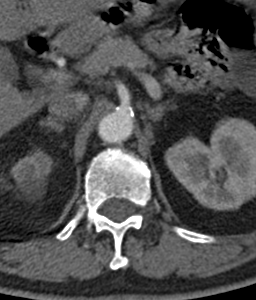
Transverse CT angiogram image through the abdomen.
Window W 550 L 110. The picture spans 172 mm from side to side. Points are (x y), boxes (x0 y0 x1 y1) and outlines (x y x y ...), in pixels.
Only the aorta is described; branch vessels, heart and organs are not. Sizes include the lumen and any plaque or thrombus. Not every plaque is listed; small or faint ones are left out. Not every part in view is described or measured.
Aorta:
Abdominal aorta (99 105 133 142): not aneurysmal, dissected or narrowed, about 22 mm wide, cut at a slant. Calcified plaque: (117 108), on the anterior side; (132 114), along the left anterior wall.
Summary:
No aneurysm, dissection or stenosis here. Calcified plaque.